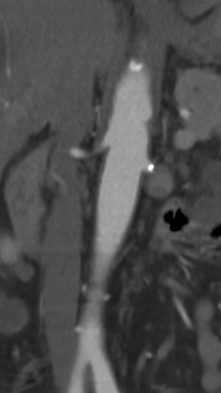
CT angiography of the abdomen, coronal view.
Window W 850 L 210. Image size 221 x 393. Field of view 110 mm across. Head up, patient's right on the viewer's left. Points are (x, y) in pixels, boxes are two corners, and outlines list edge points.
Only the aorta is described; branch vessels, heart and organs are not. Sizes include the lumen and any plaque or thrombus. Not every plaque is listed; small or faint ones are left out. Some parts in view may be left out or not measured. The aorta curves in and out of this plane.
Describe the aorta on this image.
Aorta from the diaphragm to the abdominal part outline (130, 63) (143, 64) (147, 84) (151, 113) (144, 123) (145, 159) (138, 175) (132, 211) (126, 221) (124, 231) (109, 259) (106, 262) (98, 262) (99, 193) (110, 151) (110, 146) (107, 144) (107, 133) (114, 114) (117, 90) (130, 69): single lumen, without aneurysm or stenosis, up to about 19 mm wide on this picture. Calcified plaque: (137, 67).
Abdominal aorta outline (88, 320) (95, 320) (100, 339) (100, 350) (106, 362) (75, 361) (81, 351) (79, 328) (82, 328): not aneurysmal, dissected or narrowed, cut off-center by this plane.